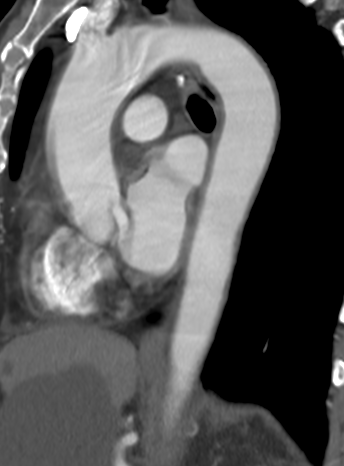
Oblique sagittal (candy-cane) CT angiography reformat of the thoracic aorta.
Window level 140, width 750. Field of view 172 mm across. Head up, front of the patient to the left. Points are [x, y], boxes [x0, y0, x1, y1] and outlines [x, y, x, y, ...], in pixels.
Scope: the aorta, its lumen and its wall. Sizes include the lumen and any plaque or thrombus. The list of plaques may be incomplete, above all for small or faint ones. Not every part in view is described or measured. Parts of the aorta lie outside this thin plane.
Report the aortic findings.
Aorta from the ascending part to the descending thoracic part [49, 25, 275, 403]: not aneurysmal, dissected or narrowed, up to about 33 mm wide on this picture. Non-calcified wall material: [227, 285]; outline [238, 225, 242, 225, 244, 231, 236, 240, 239, 246, 234, 249, 233, 241].